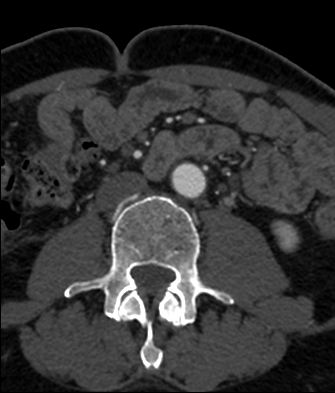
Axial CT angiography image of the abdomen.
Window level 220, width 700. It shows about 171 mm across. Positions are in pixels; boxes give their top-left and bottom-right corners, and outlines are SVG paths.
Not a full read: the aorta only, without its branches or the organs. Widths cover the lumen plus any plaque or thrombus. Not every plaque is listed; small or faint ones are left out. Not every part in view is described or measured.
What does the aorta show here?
[{"segment": "abdominal aorta", "location": "x1=173 y1=165 x2=203 y2=195", "finding": "unremarkable", "size": "about 16 mm across", "lumen": "near 340 HU"}]